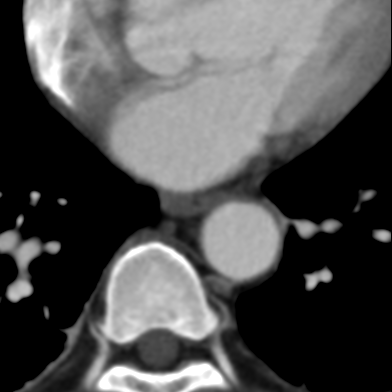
Transverse CT angiography image through the chest.
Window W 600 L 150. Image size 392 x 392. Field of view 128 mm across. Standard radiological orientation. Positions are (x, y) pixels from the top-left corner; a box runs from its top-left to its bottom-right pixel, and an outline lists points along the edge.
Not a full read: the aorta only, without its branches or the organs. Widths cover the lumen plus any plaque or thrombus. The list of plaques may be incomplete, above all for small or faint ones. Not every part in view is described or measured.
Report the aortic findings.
Descending aorta: (205, 205)-(276, 278)
- finding: unremarkable
- size: diameter about 24 mm